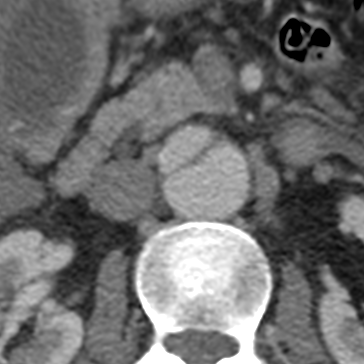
Transverse CT angiography image through the abdomen.
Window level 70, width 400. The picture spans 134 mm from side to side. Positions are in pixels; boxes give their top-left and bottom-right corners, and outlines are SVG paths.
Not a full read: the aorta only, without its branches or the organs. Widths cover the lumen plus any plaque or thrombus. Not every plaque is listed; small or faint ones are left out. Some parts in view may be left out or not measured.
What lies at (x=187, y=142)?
True lumen of the abdominal aorta.
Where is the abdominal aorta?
x1=159 y1=127 x2=247 y2=220.
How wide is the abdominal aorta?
36 x 31 mm.
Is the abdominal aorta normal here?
Dissection, with two lumens.
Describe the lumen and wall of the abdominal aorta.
True lumen: (x=187, y=142), on the right anterior side. False lumen: (x=217, y=174), on the left side, near 130 HU.